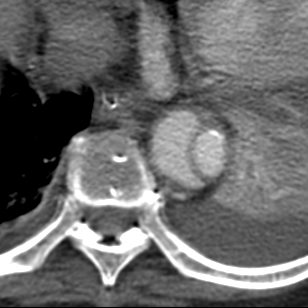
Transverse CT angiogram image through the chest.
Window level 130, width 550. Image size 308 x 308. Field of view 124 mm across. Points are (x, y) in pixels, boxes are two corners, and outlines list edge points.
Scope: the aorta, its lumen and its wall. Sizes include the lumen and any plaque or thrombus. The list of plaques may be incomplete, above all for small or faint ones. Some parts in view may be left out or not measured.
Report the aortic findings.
[{"segment": "descending aorta", "location": "(149, 109)-(227, 186)", "finding": "dissection, with two lumens", "size": "32 x 31 mm", "true lumen": "(209, 153), on the left side", "false lumen": "outline (181, 110) (193, 113) (196, 117) (197, 122) (187, 151) (192, 152) (192, 157) (189, 158) (192, 167) (190, 170) (203, 183) (201, 186) (187, 186) (182, 181) (173, 179) (161, 172) (151, 160) (158, 124) (170, 112), on the right side, about 230 HU", "non-calcified plaque or thrombus": "outline (193, 109) (208, 113) (220, 125) (218, 127) (205, 121) (202, 125) (199, 124), on the left anterior side; (204, 178), on the left posterior side", "wall calcification": "(215, 133), on the left anterior side"}]